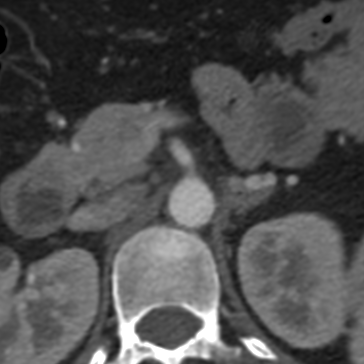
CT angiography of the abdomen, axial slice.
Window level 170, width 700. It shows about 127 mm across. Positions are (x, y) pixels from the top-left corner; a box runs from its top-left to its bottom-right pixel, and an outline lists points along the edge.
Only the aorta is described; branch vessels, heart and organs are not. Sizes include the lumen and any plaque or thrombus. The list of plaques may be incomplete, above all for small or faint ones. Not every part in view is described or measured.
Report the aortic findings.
Abdominal aorta outline (185, 179) (197, 179) (213, 198) (209, 218) (197, 226) (180, 224) (169, 211) (171, 193): unremarkable, diameter about 16 mm. Contrast-filled lumen: about 280 HU.